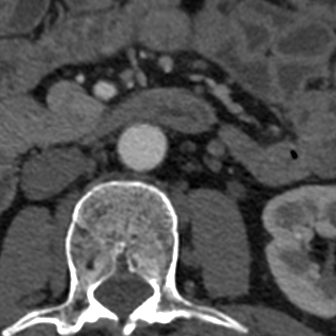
Axial CT angiography image of the abdomen.
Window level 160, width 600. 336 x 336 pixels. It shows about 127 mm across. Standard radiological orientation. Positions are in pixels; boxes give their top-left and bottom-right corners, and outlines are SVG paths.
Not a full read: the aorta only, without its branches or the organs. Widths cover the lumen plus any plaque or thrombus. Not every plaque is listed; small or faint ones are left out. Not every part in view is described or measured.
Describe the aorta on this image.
Abdominal aorta: x1=120 y1=125 x2=164 y2=168
- finding: no aneurysm, dissection or stenosis
- size: about 17 mm across